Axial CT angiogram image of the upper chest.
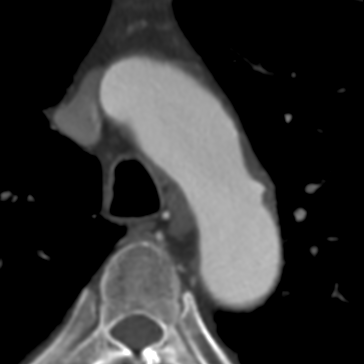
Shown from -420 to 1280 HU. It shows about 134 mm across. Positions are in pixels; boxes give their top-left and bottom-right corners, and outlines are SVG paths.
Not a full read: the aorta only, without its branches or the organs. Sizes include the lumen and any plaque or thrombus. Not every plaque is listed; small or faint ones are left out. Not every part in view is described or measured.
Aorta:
Aortic arch outline M125 58L169 63L191 76L221 104L253 162L272 184L279 267L272 286L253 303L227 305L211 294L200 274L196 217L183 191L141 149L130 127L103 110L101 80Z: single lumen, without aneurysm or stenosis, cut lengthwise, about 32 mm wide. Non-calcified plaque or thrombus: outline M243 143L250 151L253 162L274 188L273 212L262 201L265 186L245 166Z.
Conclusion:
No aneurysm, dissection or stenosis here. Non-calcified plaque or thrombus.